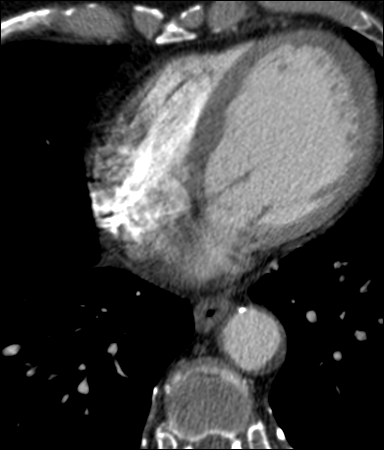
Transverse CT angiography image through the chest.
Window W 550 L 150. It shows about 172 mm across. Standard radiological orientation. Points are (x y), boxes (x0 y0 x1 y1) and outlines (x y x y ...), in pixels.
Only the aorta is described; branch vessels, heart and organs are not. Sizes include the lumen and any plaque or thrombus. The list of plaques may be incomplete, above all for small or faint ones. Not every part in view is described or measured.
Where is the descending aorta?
(225 308 284 372).
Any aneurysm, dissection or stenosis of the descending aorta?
Not aneurysmal, dissected or narrowed.
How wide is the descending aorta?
Short axis about 25 mm (oblique cut).
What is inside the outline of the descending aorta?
Contrast-filled lumen: about 240 HU. Non-calcified wall material: outline (281 339 284 339 282 361 272 371 258 372 260 366 272 357), along the left posterior wall, near 30 HU. Calcified plaque: (242 310), along the right anterior wall.